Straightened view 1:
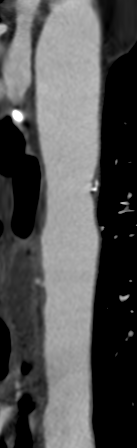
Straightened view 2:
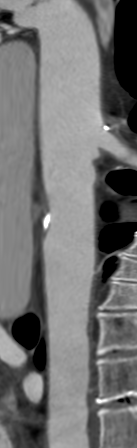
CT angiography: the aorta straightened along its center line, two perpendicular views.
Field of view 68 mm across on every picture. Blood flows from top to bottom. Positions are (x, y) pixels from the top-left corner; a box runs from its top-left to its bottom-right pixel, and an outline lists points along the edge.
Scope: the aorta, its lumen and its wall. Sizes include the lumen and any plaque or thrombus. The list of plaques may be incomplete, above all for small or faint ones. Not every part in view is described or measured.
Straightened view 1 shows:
Aorta from the ascending part to the descending thoracic part: (35, 0)-(99, 447)
- finding: no aneurysm, dissection or stenosis
- size: up to about 32 mm wide on this picture
- calcified plaque: (94, 189)
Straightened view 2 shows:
Aorta from the ascending part to the descending thoracic part: (37, 0)-(112, 447)
- finding: no aneurysm, dissection or stenosis
- size: greatest width here about 32 mm
- non-calcified wall material: (88, 399)
- calcified plaque: (47, 219); (106, 128)
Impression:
No aneurysm, dissection or stenosis here. Atherosclerosis, with calcified plaque and non-calcified plaque or thrombus.